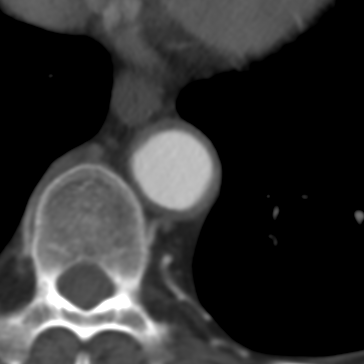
CT angiography of the chest, axial slice.
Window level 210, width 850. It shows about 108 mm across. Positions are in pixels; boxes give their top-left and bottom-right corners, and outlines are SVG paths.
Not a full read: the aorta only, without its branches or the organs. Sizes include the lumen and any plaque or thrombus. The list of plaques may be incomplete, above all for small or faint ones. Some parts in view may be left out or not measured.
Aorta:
Descending aorta outline M167 130L192 135L211 158V180L204 194L188 208L156 204L142 190L133 172L137 149L153 135Z: not aneurysmal, dissected or narrowed, 24 x 22 mm.
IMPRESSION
No aneurysm, dissection or stenosis here.